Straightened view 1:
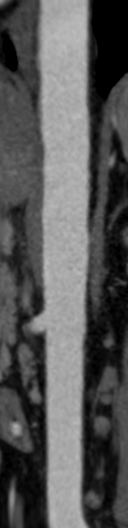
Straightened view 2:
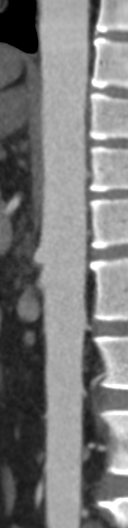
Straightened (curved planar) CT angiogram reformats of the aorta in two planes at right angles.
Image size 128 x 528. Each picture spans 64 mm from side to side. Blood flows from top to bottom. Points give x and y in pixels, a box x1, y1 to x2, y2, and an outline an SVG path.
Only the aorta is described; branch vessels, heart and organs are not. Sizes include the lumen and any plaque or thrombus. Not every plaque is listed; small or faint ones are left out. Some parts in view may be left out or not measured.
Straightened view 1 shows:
Aorta from the descending thoracic part to the abdominal part: x1=36 y1=0 x2=88 y2=527
- finding: normal
- size: up to about 22 mm wide on this picture
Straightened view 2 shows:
Aorta from the descending thoracic part to the abdominal part: x1=35 y1=0 x2=87 y2=527
- finding: normal
- size: greatest width here about 23 mm
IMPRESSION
Normal aorta here.